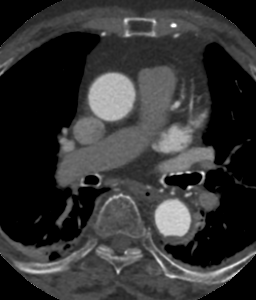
Transverse CT angiography image through the chest.
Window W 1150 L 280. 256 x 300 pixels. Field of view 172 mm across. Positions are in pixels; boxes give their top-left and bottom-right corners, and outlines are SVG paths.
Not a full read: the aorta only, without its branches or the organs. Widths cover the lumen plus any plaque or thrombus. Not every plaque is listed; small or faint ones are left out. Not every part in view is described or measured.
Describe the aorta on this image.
[{"segment": "ascending aorta", "location": "x1=84 y1=73 x2=135 y2=120", "finding": "not aneurysmal, dissected or narrowed", "size": "about 33 mm across"},
{"segment": "descending thoracic aorta", "location": "x1=152 y1=198 x2=190 y2=239", "finding": "single lumen, without aneurysm or stenosis", "size": "measuring 29 by 26 mm"}]